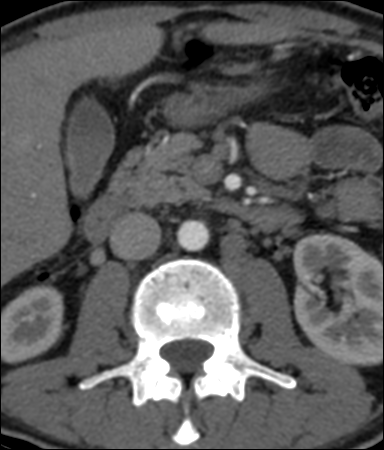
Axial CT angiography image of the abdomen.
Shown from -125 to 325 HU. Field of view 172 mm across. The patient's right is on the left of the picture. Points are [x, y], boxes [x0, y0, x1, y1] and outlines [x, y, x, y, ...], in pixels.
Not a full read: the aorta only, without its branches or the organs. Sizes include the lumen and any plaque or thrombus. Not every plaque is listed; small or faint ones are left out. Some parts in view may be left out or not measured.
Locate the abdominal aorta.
[179, 222, 206, 248].
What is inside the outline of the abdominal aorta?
Patent lumen: near 210 HU.
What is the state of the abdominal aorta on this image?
Unremarkable.
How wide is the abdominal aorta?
13 x 12 mm.